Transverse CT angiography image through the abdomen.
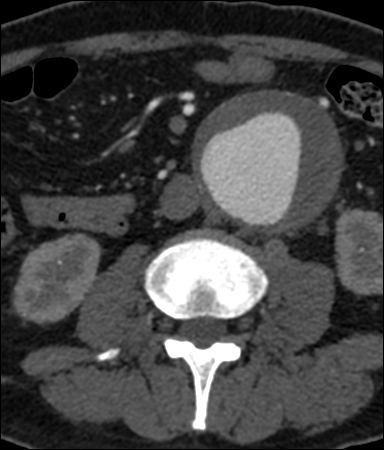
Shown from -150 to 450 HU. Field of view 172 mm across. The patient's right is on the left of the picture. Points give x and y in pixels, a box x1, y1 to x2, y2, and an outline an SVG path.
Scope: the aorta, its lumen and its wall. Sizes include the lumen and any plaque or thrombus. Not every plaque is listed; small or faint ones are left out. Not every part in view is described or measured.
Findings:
Abdominal aorta x1=192 y1=86 x2=344 y2=231: aneurysmal, about 67 mm across. Patent lumen: outline M276 113L288 117L299 134L296 177L290 201L281 216L274 222L250 223L240 216L229 213L213 198L216 194L209 190L201 170V161L207 144L215 135L231 131L255 117Z, on the right posterior side, near 240 HU. Non-calcified plaque or thrombus: (x=210, y=209), on the right posterior side; (x=321, y=159), on the left side.
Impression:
Aneurysm of the abdominal aorta. Non-calcified plaque or thrombus.